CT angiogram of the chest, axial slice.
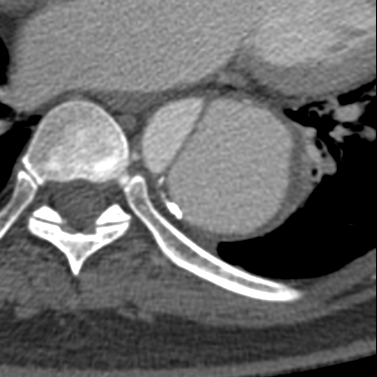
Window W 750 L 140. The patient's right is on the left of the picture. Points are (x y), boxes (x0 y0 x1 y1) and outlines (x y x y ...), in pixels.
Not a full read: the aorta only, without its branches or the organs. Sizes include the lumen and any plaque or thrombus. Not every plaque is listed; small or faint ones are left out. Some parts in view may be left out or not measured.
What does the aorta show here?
Descending thoracic aorta: outline (187 97 201 97 207 101 223 97 231 99 291 134 289 183 280 208 247 234 210 232 183 218 176 218 161 201 159 185 140 157 140 139 147 121 164 104)
- finding: dissection, with two lumens
- true lumen: outline (187 97 201 97 211 109 199 130 197 148 183 166 176 185 169 189 161 176 152 174 145 167 140 157 140 139 147 121 164 104), on the right anterior side
- false lumen: outline (223 98 231 99 286 129 293 141 289 183 280 208 247 234 210 232 192 225 182 218 177 203 170 198 184 166 198 148 198 136 212 109 212 102), along the left posterior wall, near 210 HU
- wall calcification: (161 179), on the right side; (174 209), on the right posterior side